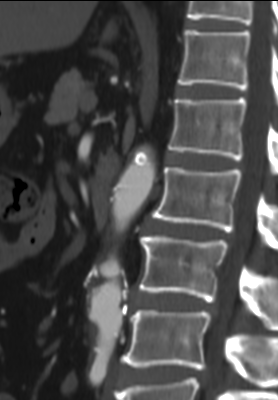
Sagittal CT angiogram reformat of the abdominal aorta.
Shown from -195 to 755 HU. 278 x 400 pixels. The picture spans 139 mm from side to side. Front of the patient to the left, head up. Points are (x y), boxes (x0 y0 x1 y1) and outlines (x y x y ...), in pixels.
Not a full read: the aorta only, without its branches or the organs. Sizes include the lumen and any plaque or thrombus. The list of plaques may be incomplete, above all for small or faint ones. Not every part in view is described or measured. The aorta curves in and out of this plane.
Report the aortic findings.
Abdominal aorta outline (140 147 147 147 156 155 153 163 155 171 153 181 155 183 151 187 153 191 137 216 125 229 121 230 122 239 109 242 106 238 112 235 109 229 110 215 108 214 111 205 107 201 111 189 130 164 131 151): single lumen, without aneurysm or stenosis, greatest width here about 17 mm. Lumen: outline (140 147 146 147 148 150 153 162 155 178 149 194 128 224 120 231 116 227 113 214 113 195 118 180 128 165 131 164 135 168 144 166 141 161 146 159 146 155 138 151). Non-calcified wall material: (116 234).
Abdominal aorta outline (108 242 116 243 120 248 114 253 118 255 117 259 120 260 125 283 128 286 87 287 86 275 91 266 106 254 104 248 109 246): wall thickening from plaque or thrombus, without a tight stenosis, cut off-center by this plane. Lumen: (111 269). Non-calcified wall material: outline (98 273 106 278 106 281 98 287 88 287 87 283 90 278 96 277); outline (110 243 116 243 118 248 109 259 97 266 96 263 102 255 106 254 106 248). Wall calcification: (90 274); (125 284).
Abdominal aorta outline (123 287 128 290 123 302 126 314 121 323 120 334 116 338 117 347 111 355 112 359 108 360 108 364 92 366 89 371 86 371 91 359 91 332 87 313 89 311 86 309 87 288): no aneurysm, dissection or stenosis, up to about 18 mm wide on this picture. Lumen: (105 308), near 410 HU. Non-calcified wall material: outline (90 323 94 323 97 328 94 346 91 345), about 50 HU. Wall calcification: (124 310).